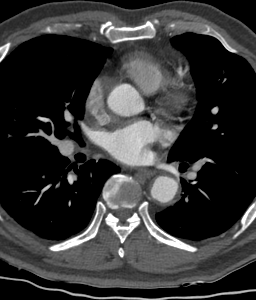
Axial CT angiography image of the chest.
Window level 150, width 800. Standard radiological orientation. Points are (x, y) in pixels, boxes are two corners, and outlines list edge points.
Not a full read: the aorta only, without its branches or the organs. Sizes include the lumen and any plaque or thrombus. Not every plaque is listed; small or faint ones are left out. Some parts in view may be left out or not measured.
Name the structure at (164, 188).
Contrast-filled lumen of the descending thoracic aorta.
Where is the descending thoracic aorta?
(150, 176)-(178, 204).
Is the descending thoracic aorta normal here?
No aneurysm, dissection or stenosis.
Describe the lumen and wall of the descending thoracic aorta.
Contrast-filled lumen: outline (159, 177) (167, 177) (172, 179) (177, 185) (172, 197) (166, 201) (159, 200) (154, 197) (151, 192) (155, 181), near 330 HU. Non-calcified wall material: (152, 184), on the right anterior side; (174, 199), on the left posterior side.